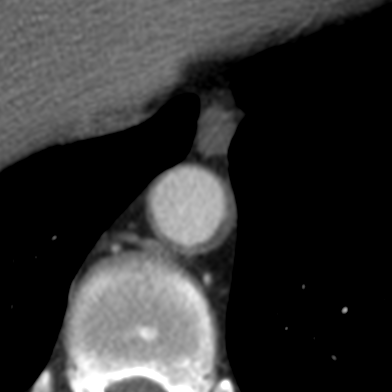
Transverse CT angiography image through the chest.
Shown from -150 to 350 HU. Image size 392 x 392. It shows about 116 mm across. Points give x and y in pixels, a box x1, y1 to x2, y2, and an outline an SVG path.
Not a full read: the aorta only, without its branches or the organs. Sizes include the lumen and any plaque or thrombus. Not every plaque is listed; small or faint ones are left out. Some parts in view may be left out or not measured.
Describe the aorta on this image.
Descending thoracic aorta: outline M188 161L209 163L225 182L234 202V220L229 230L199 248H183L163 237L151 211V191L156 184L170 170Z
- finding: no aneurysm, dissection or stenosis
- size: about 25 mm across
- non-calcified wall material: outline M229 199L234 202V220L217 238L214 234L226 216Z, on the left posterior side